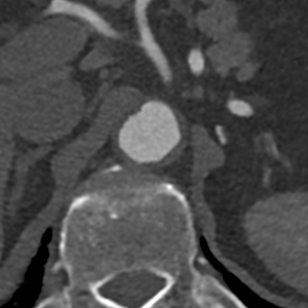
Transverse CT angiogram image through the aorta.
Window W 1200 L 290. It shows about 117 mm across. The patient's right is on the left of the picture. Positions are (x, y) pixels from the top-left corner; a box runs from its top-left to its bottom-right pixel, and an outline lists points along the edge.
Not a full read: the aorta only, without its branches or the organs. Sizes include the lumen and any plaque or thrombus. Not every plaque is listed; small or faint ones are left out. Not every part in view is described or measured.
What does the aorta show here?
Aorta (119, 101)-(178, 162): no aneurysm, dissection or stenosis, 24 x 20 mm.